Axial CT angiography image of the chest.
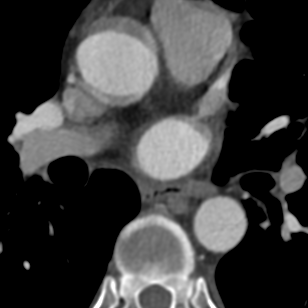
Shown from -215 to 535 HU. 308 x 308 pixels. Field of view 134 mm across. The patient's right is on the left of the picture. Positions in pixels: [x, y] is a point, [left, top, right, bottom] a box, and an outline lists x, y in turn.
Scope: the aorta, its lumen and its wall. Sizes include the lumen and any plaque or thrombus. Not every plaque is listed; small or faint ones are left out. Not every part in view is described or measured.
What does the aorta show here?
Ascending aorta: outline [106, 30, 123, 32, 138, 40, 150, 38, 153, 41, 157, 73, 149, 88, 136, 99, 127, 96, 98, 96, 82, 77, 78, 63, 79, 46, 90, 35]
- finding: not aneurysmal, dissected or narrowed
- size: diameter about 33 mm
- patent lumen: about 300 HU
Descending aorta: outline [212, 198, 229, 198, 235, 201, 243, 212, 243, 234, 224, 251, 207, 248, 198, 239, 195, 231, 198, 210]
- finding: not aneurysmal, dissected or narrowed
- size: measuring 24 by 22 mm
- patent lumen: about 300 HU